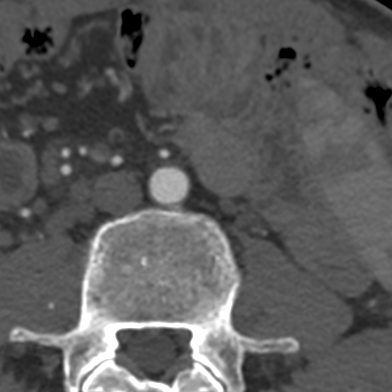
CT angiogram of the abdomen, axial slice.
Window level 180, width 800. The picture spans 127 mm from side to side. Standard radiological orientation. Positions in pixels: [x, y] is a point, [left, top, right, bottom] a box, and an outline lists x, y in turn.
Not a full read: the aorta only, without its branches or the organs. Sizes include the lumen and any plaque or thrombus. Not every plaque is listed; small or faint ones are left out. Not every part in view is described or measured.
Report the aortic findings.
Abdominal aorta: [151, 168, 187, 208]
- finding: single lumen, without aneurysm or stenosis
- size: 13 x 12 mm